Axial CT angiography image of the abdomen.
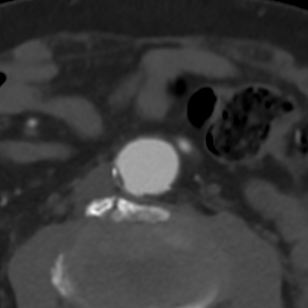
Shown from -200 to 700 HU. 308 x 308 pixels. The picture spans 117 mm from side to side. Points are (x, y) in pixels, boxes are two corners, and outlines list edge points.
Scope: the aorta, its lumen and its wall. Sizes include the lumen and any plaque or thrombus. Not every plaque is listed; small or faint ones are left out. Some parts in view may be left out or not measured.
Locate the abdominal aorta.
(113, 139)-(177, 194).
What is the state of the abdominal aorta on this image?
Single lumen, without aneurysm or stenosis.
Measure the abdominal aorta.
Diameter about 23 mm.
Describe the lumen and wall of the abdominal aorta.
Lumen: near 360 HU.